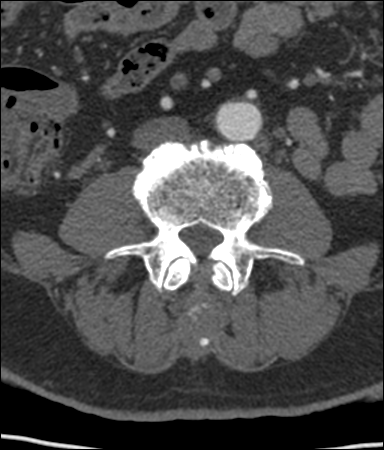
CT angiography of the abdomen, axial slice.
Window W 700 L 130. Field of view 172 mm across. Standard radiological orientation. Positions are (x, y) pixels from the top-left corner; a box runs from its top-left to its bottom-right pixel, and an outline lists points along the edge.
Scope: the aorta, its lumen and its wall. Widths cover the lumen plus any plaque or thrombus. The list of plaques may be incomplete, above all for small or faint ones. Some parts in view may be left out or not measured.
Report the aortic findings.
Abdominal aorta: outline (228, 102) (246, 102) (254, 105) (260, 113) (260, 128) (248, 140) (230, 140) (218, 130) (216, 116)
- finding: single lumen, without aneurysm or stenosis
- size: diameter about 19 mm